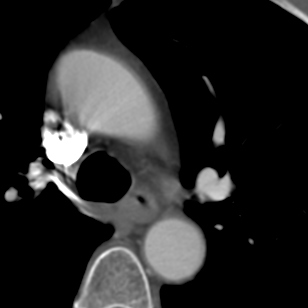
Axial CT angiogram image of the chest.
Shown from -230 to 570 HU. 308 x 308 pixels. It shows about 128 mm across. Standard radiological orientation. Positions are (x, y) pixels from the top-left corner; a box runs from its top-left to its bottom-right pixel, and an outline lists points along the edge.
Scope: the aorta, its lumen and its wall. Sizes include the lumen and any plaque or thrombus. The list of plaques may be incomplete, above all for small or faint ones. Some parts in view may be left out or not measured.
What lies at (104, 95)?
Patent lumen of the ascending aorta.
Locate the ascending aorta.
(59, 51)-(154, 138).
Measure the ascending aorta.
About 30 mm wide, cut at a slant.
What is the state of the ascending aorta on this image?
Single lumen, without aneurysm or stenosis.
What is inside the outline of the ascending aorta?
Patent lumen: about 290 HU.
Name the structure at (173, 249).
Patent lumen of the descending aorta.
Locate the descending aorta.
(143, 219)-(204, 281).
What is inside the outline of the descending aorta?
Patent lumen: near 300 HU.
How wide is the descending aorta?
Measuring 27 by 26 mm.
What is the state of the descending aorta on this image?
Not aneurysmal, dissected or narrowed.